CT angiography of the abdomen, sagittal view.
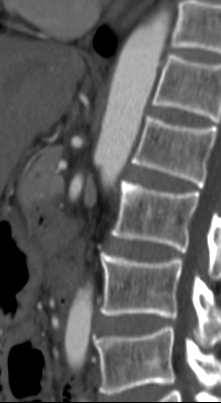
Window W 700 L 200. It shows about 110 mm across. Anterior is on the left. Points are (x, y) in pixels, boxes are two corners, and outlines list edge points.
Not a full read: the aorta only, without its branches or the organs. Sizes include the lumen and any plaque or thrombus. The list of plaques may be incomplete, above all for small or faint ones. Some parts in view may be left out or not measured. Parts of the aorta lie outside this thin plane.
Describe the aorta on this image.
Aorta from the descending thoracic part to the abdominal part outline (156, 18) (165, 18) (165, 32) (157, 59) (155, 76) (141, 109) (135, 138) (126, 160) (110, 185) (105, 185) (103, 166) (97, 162) (95, 157) (119, 59) (131, 37) (141, 28) (150, 26): not aneurysmal, dissected or narrowed, up to about 19 mm wide on this picture.
Abdominal aorta (66, 291)-(90, 365): no aneurysm, dissection or stenosis, greatest width here about 11 mm.